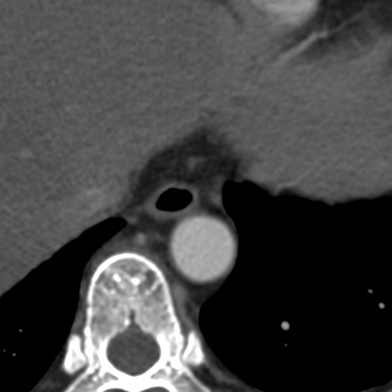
Transverse CT angiogram image through the aorta.
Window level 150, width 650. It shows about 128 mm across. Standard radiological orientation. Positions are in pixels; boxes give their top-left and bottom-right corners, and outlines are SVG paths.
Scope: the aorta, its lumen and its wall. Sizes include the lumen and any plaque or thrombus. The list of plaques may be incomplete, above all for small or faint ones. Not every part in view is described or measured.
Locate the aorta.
x1=172 y1=217 x2=233 y2=279.
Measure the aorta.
About 21 mm across.
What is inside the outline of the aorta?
Lumen: near 250 HU.
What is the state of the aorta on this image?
Unremarkable.